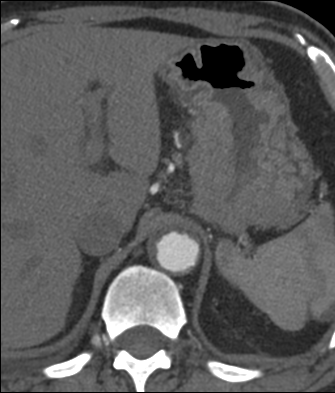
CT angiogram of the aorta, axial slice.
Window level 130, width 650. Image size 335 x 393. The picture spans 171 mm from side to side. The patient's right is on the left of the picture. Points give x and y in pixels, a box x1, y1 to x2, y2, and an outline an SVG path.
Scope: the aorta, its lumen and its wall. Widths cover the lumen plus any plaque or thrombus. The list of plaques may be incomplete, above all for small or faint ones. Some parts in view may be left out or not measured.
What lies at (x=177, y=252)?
Lumen of the aorta.
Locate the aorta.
x1=149 y1=228 x2=197 y2=273.
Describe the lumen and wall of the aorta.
Lumen: outline M172 232L181 236L185 234L197 244L195 261L185 269H167L157 258L159 251L157 244L164 236Z, 70% of the cross-section, near 280 HU. Wall thickening: outline M166 228L181 229L184 233L181 235L175 231L169 232L156 244L158 248L156 258L166 269L162 271L152 262L149 245L152 238Z, along the right anterior wall.
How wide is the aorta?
Diameter about 24 mm.
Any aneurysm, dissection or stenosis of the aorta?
Non-enhancing wall thickening beside the lumen.